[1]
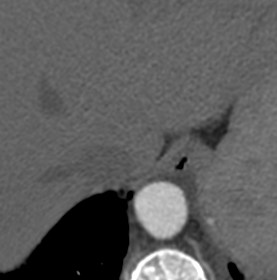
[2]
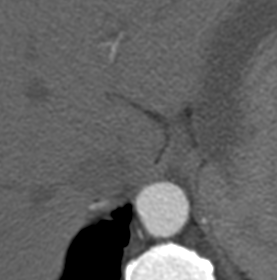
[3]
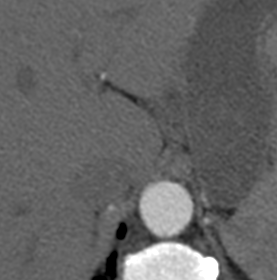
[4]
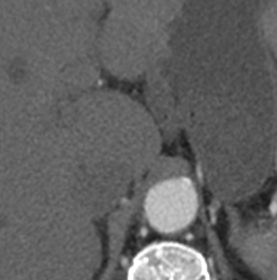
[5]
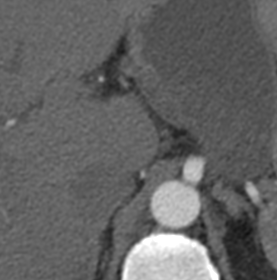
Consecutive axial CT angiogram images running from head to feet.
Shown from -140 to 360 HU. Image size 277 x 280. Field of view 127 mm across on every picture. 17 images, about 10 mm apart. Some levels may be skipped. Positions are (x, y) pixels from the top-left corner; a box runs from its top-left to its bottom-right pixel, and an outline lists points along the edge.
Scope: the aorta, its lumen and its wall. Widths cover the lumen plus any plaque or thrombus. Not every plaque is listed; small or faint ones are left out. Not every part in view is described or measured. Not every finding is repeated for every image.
Image 3. Aorta (140, 182)-(192, 235): no aneurysm, dissection or stenosis, about 24 mm across.
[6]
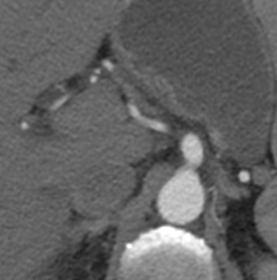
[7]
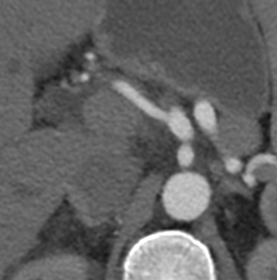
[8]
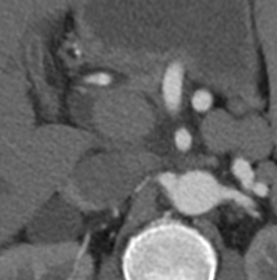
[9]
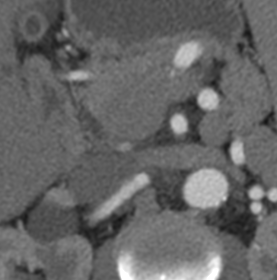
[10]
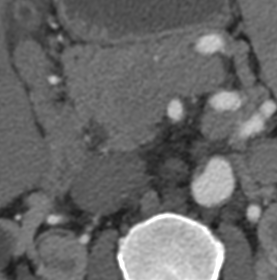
Image 7. Abdominal aorta (163, 174)-(209, 218): not aneurysmal, dissected or narrowed, measuring 22 by 21 mm.
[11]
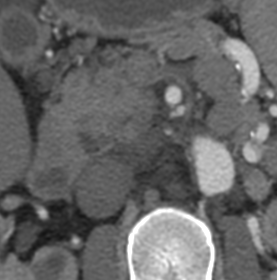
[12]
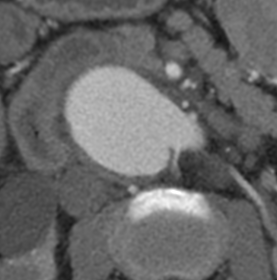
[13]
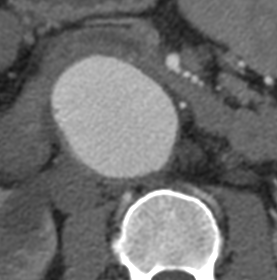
Image 13. Abdominal aorta (50, 54)-(177, 177): aneurysmal dilatation, about 51 mm wide, cut at a slant. Non-calcified plaque or thrombus: (73, 61), on the right anterior side; (143, 69), on the left anterior side.
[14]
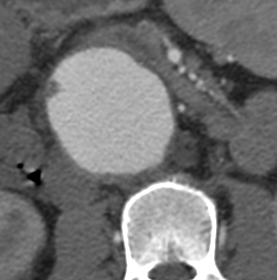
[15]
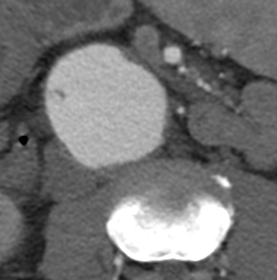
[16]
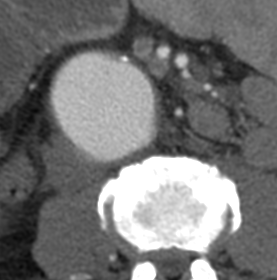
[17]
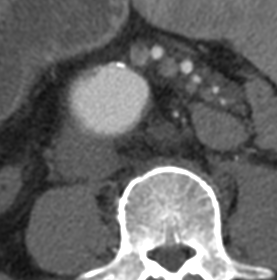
Image 16. Abdominal aorta (51, 51)-(161, 161): aneurysmal dilatation, measuring 54 by 48 mm. Non-calcified plaque or thrombus: (113, 57), on the anterior side; (157, 105), on the left side. Calcified plaque: (124, 59), on the left anterior side.
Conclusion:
Aneurysm of the abdominal aorta, seen from images 12 to 17, widest on image 14 (short axis about 55 mm). Calcified and non-calcified wall material.